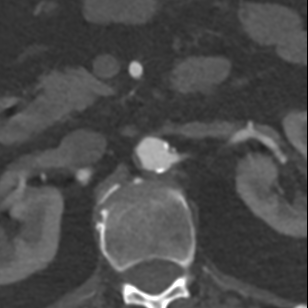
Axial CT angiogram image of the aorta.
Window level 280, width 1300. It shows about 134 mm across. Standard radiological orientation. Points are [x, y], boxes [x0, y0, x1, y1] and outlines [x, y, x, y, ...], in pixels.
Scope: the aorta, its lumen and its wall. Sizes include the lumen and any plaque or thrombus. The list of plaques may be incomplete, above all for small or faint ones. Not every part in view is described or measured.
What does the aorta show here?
Aorta: outline [145, 137, 162, 139, 175, 148, 176, 161, 166, 171, 145, 173, 134, 164, 134, 148]
- finding: not aneurysmal, dissected or narrowed
- size: measuring 19 by 16 mm
- patent lumen: outline [145, 137, 156, 137, 165, 149, 176, 156, 176, 161, 173, 164, 162, 162, 153, 165, 152, 170, 145, 168, 136, 152, 137, 145], about 520 HU
- non-calcified plaque or thrombus: [137, 161], on the right side, about 70 HU
- wall calcification: [160, 170], along the left posterior wall; [165, 145], along the left anterior wall